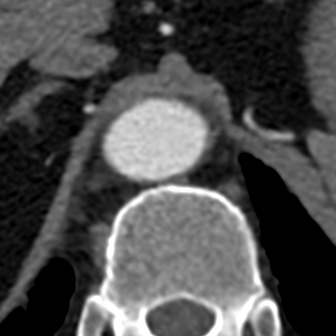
Transverse CT angiography image through the aorta.
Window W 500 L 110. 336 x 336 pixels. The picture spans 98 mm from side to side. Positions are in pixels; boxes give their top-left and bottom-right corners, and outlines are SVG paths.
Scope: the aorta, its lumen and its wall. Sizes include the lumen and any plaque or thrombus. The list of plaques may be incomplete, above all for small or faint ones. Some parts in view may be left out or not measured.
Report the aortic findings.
Aorta x1=105 y1=101 x2=205 y2=178: not aneurysmal, dissected or narrowed, about 22 mm wide, cut at a slant.